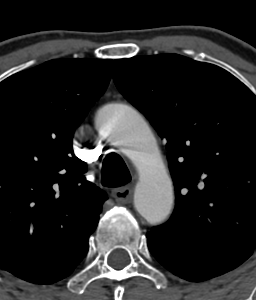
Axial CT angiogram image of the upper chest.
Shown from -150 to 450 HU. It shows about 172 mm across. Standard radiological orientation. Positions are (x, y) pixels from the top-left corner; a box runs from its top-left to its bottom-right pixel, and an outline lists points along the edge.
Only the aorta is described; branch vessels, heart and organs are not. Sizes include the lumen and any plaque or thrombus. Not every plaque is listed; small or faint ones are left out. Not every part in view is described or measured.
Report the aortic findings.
Aortic arch outline (112, 104) (126, 105) (134, 110) (146, 124) (155, 140) (165, 172) (170, 181) (172, 196) (172, 202) (168, 213) (159, 221) (144, 224) (137, 216) (134, 195) (139, 181) (138, 169) (132, 160) (118, 146) (112, 144) (99, 134) (97, 117) (104, 109): no aneurysm, dissection or stenosis, cut lengthwise, about 27 mm wide. Lumen: about 250 HU. Non-calcified plaque or thrombus: (143, 220).